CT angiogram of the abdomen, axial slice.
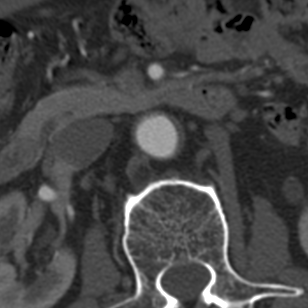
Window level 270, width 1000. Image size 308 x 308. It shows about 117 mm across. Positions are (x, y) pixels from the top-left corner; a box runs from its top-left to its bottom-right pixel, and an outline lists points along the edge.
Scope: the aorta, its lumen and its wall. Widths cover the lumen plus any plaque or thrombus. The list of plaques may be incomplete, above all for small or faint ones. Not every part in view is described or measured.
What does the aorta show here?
Abdominal aorta: (134, 110)-(185, 160)
- finding: not aneurysmal, dissected or narrowed
- size: measuring 20 by 19 mm
- contrast-filled lumen: outline (158, 115) (163, 115) (172, 124) (177, 136) (174, 151) (169, 156) (151, 155) (136, 140) (138, 126) (147, 117), about 390 HU
- non-calcified plaque or thrombus: (179, 127), along the left anterior wall